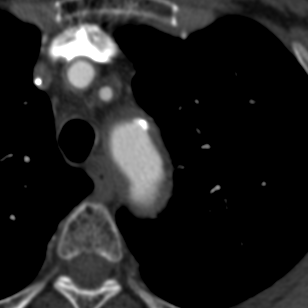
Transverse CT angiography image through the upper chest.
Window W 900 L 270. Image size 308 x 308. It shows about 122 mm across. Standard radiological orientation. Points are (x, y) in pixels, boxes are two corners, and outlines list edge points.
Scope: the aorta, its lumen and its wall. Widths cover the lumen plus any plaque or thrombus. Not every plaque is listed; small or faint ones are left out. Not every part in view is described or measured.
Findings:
Aortic arch (110, 118)-(161, 201): single lumen, without aneurysm or stenosis, cut lengthwise, about 16 mm wide. Patent lumen: about 450 HU. Calcified plaque: (143, 123).
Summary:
No aneurysm, dissection or stenosis here. Atherosclerosis, with calcified plaque.